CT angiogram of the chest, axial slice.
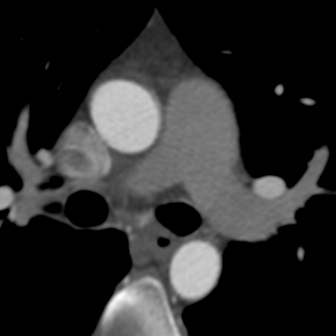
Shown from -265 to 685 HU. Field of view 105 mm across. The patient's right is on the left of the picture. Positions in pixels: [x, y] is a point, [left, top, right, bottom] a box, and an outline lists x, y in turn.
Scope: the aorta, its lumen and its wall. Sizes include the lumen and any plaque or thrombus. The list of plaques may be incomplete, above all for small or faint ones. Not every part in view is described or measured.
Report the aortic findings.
Ascending aorta outline [107, 84, 138, 86, 151, 99, 155, 132, 144, 147, 120, 149, 98, 129, 94, 99]: normal, 22 x 19 mm. Lumen: about 450 HU.
Descending aorta outline [189, 244, 206, 244, 217, 257, 215, 277, 200, 294, 182, 294, 173, 283, 175, 255]: unremarkable, 17 x 14 mm. Lumen: about 470 HU.